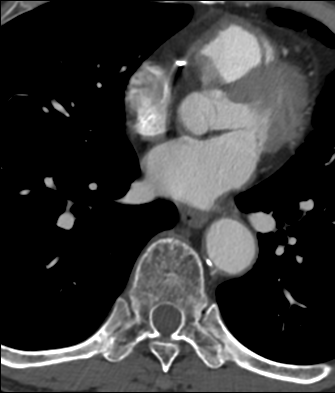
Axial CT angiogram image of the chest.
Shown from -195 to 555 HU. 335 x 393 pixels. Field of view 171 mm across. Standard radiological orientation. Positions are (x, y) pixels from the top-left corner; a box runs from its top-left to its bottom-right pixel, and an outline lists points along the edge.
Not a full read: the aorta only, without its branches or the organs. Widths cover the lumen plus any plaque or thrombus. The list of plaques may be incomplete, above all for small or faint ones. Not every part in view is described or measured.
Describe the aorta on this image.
Descending aorta: (202, 219)-(253, 273)
- finding: single lumen, without aneurysm or stenosis
- size: diameter about 27 mm
- patent lumen: about 310 HU
- non-calcified wall material: (204, 248), on the right side, about 60 HU
- calcified plaque: (208, 262), on the right posterior side